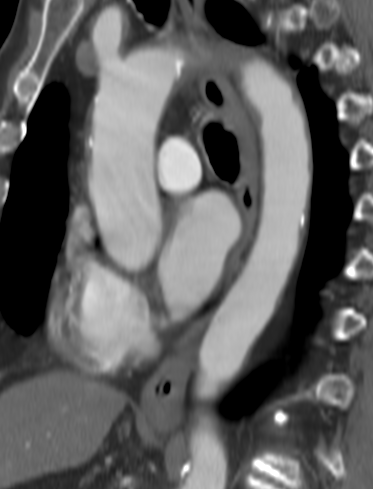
CT angiogram, oblique sagittal view along the aortic arch.
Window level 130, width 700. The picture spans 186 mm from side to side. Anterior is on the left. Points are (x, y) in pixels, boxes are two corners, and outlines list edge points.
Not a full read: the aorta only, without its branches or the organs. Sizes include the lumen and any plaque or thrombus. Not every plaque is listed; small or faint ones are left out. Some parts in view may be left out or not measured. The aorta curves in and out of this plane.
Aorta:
Aorta from the ascending part to the diaphragm (82, 38)-(312, 488): single lumen, without dissection or stenosis; this cut does not show the true width, greatest width here about 34 mm. Lumen: (125, 146); (271, 257). Non-calcified plaque or thrombus: (191, 46); outline (226, 379) (228, 383) (223, 385) (217, 403) (212, 406) (217, 409) (217, 433) (221, 441) (207, 427) (201, 427) (192, 437) (192, 456) (188, 457) (184, 438) (190, 433) (191, 413) (199, 399) (195, 391) (199, 388) (207, 397) (215, 391) (219, 380); outline (244, 97) (248, 97) (260, 113) (262, 119) (260, 130) (247, 115). Wall calcification: (186, 468); (302, 220).
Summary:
No dissection or stenosis here. Atherosclerosis, with calcified plaque and non-calcified plaque or thrombus.